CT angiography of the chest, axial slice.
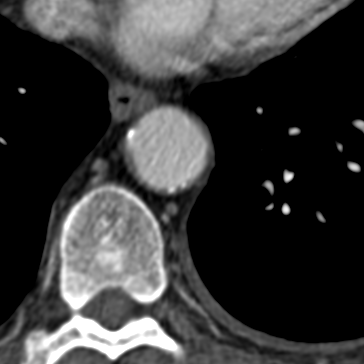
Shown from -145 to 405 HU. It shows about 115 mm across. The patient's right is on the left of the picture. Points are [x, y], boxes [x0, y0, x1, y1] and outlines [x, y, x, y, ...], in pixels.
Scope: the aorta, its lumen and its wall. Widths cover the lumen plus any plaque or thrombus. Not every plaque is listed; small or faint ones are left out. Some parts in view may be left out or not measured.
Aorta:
Descending thoracic aorta outline [153, 109, 177, 109, 205, 139, 203, 169, 175, 192, 151, 186, 138, 173, 134, 156, 123, 143, 123, 135]: not aneurysmal, dissected or narrowed, 27 x 24 mm. Contrast-filled lumen: about 220 HU. Calcified plaque: [131, 133], on the right side.
IMPRESSION
No aneurysm, dissection or stenosis here. Atherosclerosis, with calcified plaque.